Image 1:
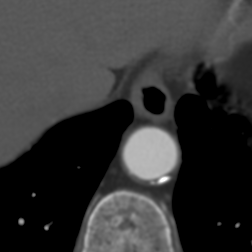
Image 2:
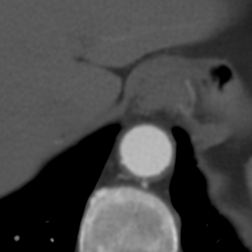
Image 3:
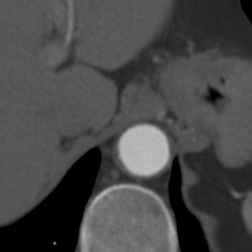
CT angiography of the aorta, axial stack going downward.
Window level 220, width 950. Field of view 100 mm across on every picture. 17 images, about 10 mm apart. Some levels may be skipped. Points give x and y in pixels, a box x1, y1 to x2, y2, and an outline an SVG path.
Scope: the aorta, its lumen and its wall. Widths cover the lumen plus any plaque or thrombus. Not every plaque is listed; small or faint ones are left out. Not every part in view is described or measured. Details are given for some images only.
Image 1. Aorta outline M142 128L161 129L175 143L176 169L168 181L134 179L123 168V149L129 138Z: not aneurysmal, dissected or narrowed, measuring 23 by 21 mm. Wall calcification: (x=163, y=179), on the left posterior side.
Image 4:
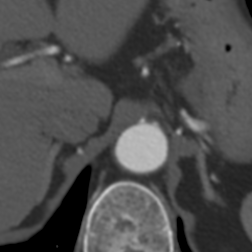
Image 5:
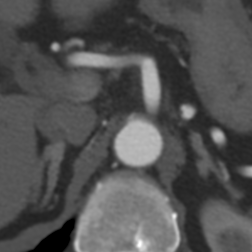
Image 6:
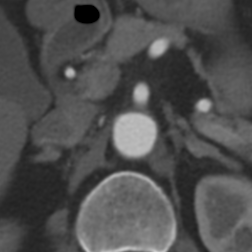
Image 6. Abdominal aorta outline M129 112L144 114L155 123L153 145L143 155L124 154L113 140L115 121Z: single lumen, without aneurysm or stenosis, 18 x 17 mm.
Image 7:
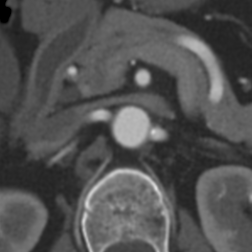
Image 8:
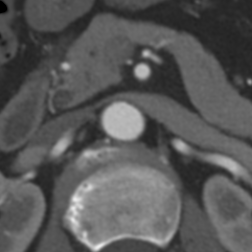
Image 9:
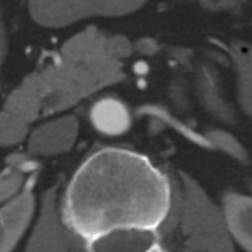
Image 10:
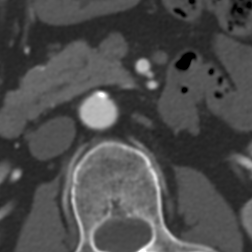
Image 7. Abdominal aorta outline M124 107L141 109L151 126V133L138 145H124L113 133V122Z: single lumen, without aneurysm or stenosis, 16 x 15 mm.
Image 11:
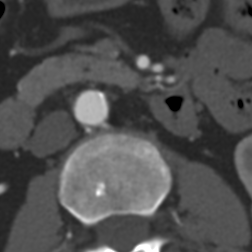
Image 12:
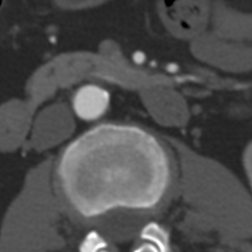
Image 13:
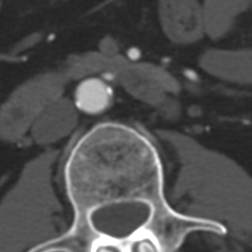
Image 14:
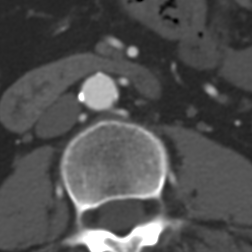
Image 14. Abdominal aorta outline M97 72H104L117 91V98L107 108H92L80 98L83 84Z: not aneurysmal, dissected or narrowed, diameter about 14 mm. Wall calcification: (x=81, y=96), on the right side.
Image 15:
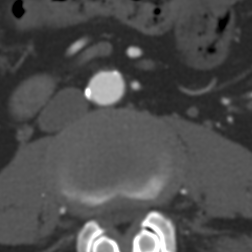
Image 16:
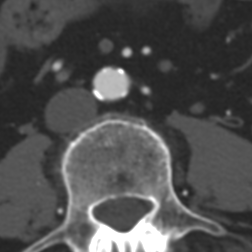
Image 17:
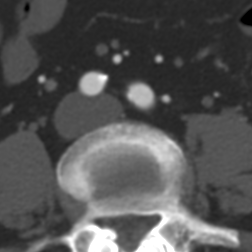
Image 15. Abdominal aorta outline M108 69H116L121 74V96L112 103L89 100L85 96L86 86L98 72Z: single lumen, without aneurysm or stenosis, measuring 16 by 13 mm. Wall calcification: (x=87, y=92), on the right side.
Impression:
No aneurysm, dissection or stenosis on these images. Atherosclerosis, with calcified and non-calcified wall material.